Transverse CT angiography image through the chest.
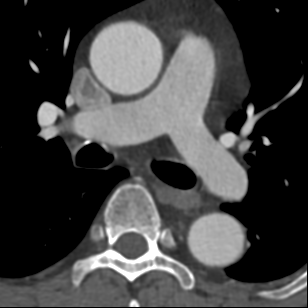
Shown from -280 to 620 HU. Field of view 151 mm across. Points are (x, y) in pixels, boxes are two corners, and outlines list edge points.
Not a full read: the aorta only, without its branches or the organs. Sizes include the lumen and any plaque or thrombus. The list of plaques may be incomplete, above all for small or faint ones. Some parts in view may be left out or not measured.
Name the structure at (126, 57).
Contrast-filled lumen of the ascending aorta.
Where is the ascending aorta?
Outline (117, 23) (139, 24) (147, 28) (160, 42) (160, 69) (153, 82) (136, 93) (122, 94) (110, 90) (98, 79) (92, 69) (90, 53) (95, 38) (105, 28).
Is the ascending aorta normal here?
Borderline in width, below aneurysm size; no dissection or stenosis.
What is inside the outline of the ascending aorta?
Contrast-filled lumen: near 360 HU.
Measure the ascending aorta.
Diameter about 35 mm.
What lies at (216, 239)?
Contrast-filled lumen of the descending aorta.
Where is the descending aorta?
Outline (210, 214) (228, 215) (240, 226) (243, 235) (242, 249) (239, 254) (222, 265) (209, 265) (202, 262) (193, 255) (188, 243) (192, 225) (199, 218).
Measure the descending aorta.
Diameter about 26 mm.
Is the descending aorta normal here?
Unremarkable.
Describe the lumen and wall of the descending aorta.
Contrast-filled lumen: about 330 HU.